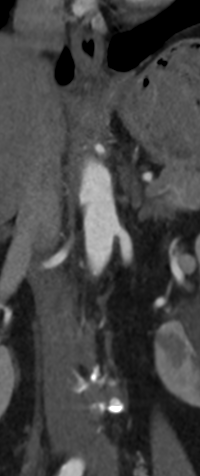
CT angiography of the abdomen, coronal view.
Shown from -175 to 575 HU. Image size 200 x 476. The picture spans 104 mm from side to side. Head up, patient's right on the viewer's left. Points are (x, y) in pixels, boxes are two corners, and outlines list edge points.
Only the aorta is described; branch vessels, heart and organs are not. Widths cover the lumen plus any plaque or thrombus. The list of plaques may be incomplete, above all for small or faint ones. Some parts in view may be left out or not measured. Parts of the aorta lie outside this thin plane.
FINDINGS
Abdominal aorta (80, 161)-(121, 272): no aneurysm, dissection or stenosis, greatest width here about 17 mm.
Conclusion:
No aneurysm, dissection or stenosis here.